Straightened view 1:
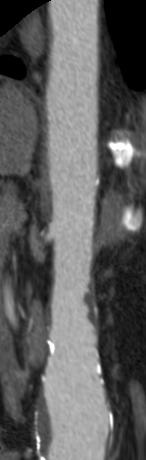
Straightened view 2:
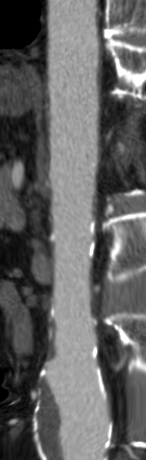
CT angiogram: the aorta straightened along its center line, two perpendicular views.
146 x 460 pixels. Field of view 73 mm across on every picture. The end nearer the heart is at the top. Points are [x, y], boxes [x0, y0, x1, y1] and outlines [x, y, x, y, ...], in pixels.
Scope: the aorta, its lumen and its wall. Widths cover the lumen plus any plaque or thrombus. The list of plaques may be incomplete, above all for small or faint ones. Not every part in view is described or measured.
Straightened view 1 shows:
Aorta from the descending thoracic part to the abdominal part [45, 0, 101, 280]: not aneurysmal, dissected or narrowed, up to about 25 mm wide on this picture. Non-calcified plaque or thrombus: outline [49, 21, 52, 23, 54, 37, 51, 63, 47, 62, 49, 55, 46, 49, 50, 43, 48, 40].
Abdominal aorta [34, 275, 113, 459]: aneurysm, up to about 38 mm wide on this picture. Patent lumen: [76, 406], near 270 HU. Non-calcified plaque or thrombus: [45, 426]; [89, 302]; [107, 448]. Calcified plaque: [42, 459]; [52, 347]; [98, 369]; [111, 419].
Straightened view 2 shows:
Aorta from the descending thoracic part to the abdominal part [46, 0, 100, 285]: single lumen, without aneurysm or stenosis, up to about 24 mm wide on this picture. Calcified plaque: [91, 250]; [92, 226].
Abdominal aorta [32, 266, 112, 459]: aneurysmal dilatation, up to about 39 mm wide on this picture. Patent lumen: [79, 403]. Non-calcified plaque or thrombus: [50, 420]; [52, 350]. Calcified plaque: [44, 459]; [101, 386]; [107, 444].
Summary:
Aneurysm of the abdominal aorta. Calcified and non-calcified wall material.